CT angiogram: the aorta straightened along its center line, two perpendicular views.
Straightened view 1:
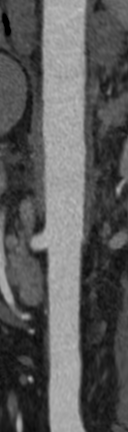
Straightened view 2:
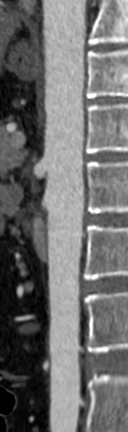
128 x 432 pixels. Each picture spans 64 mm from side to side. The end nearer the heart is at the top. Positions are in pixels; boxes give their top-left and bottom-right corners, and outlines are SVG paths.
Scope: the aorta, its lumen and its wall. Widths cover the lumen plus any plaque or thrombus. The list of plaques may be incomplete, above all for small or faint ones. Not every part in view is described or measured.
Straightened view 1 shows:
Aorta from the descending thoracic part to the abdominal part: outline M45 0H83L84 7L82 216L76 311L80 367L76 408L83 431H52L50 417V251L39 241L47 230V157L43 130Z
- finding: unremarkable
- size: up to about 20 mm wide on this picture
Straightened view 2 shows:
Aorta from the descending thoracic part to the abdominal part: outline M45 0H84L80 152L84 218L80 223L81 248L77 267L79 400L75 431H52L49 416L52 314L48 271L49 220L44 204L49 178L47 172L39 168L45 158L48 125L47 76L44 74L47 71L43 27Z
- finding: normal
- size: up to about 20 mm wide on this picture
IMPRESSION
Normal aorta here.